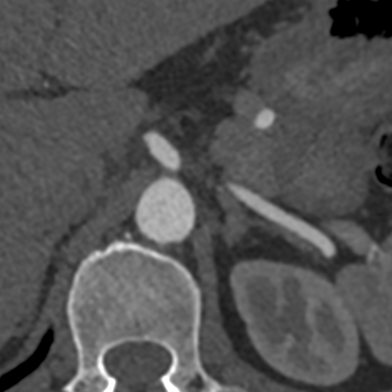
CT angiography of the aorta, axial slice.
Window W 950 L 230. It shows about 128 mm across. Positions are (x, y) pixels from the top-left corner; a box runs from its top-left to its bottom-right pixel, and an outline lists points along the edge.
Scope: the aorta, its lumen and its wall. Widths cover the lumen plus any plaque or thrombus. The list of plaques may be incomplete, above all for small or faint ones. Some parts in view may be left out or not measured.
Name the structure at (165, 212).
Patent lumen of the aorta.
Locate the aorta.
(137, 179)-(194, 244).
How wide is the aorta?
21 x 19 mm.
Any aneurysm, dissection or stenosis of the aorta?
No aneurysm, dissection or stenosis.
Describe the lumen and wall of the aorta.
Patent lumen: near 390 HU.